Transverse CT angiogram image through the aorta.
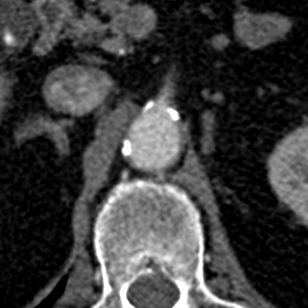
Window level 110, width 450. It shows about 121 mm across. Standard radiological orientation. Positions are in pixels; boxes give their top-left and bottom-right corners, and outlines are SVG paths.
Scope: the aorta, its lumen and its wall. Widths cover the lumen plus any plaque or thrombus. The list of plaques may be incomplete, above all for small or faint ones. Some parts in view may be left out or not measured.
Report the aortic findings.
Aorta: x1=123 y1=105 x2=178 y2=168
- finding: no aneurysm, dissection or stenosis
- size: short axis about 21 mm (oblique cut)
- contrast-filled lumen: about 200 HU
- calcified plaque: (x=126, y=150), on the right side; (x=149, y=105), on the anterior side; (x=174, y=114), on the left anterior side